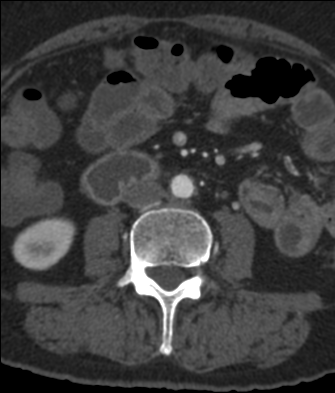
Axial CT angiogram image of the abdomen.
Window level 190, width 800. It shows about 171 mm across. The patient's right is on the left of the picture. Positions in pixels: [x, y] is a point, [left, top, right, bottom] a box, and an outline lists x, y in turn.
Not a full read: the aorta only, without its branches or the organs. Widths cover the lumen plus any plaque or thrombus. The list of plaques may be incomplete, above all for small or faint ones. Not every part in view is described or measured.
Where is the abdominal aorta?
[172, 176, 192, 197].
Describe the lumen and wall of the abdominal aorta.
Patent lumen: near 360 HU.
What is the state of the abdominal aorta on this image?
Not aneurysmal, dissected or narrowed.
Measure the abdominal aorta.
Diameter about 11 mm.